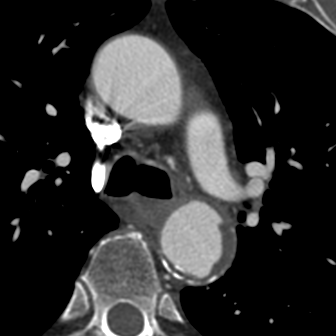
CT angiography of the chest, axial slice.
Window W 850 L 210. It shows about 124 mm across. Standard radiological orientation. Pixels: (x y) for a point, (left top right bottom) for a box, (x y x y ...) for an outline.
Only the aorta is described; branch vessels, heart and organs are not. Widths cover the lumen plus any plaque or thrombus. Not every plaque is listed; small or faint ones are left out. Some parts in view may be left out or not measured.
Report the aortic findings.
Ascending aorta (94 36 180 122): single lumen, without aneurysm or stenosis, diameter about 32 mm.
Descending thoracic aorta (159 203 236 285): non-enhancing thickening of the wall, diameter about 29 mm. Contrast-filled lumen: (191 237), 70% of the cross-section. Wall thickening: outline (222 218 229 221 231 230 236 232 236 243 231 252 233 263 227 263 219 273 213 273 212 264 221 256 221 234 217 225), on the left side. Wall calcification: (165 264), along the right posterior wall; (177 266), along the right posterior wall; (213 278), on the left posterior side.